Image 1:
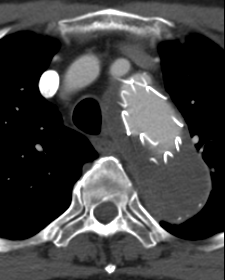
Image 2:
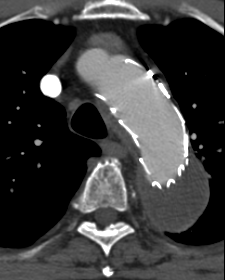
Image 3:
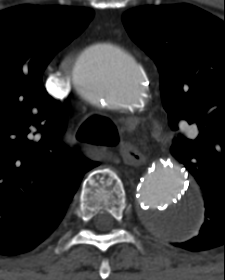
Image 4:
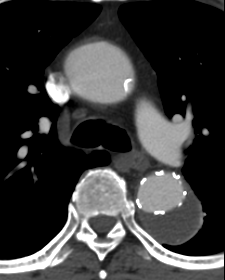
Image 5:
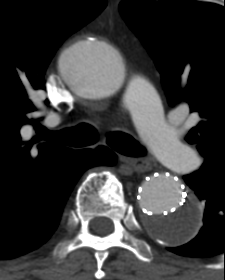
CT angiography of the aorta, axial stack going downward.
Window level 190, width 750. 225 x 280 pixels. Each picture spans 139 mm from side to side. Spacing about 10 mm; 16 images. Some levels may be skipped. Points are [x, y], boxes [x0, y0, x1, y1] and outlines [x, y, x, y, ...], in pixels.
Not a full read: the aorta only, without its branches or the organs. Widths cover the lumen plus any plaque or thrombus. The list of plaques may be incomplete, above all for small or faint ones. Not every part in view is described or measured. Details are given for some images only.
Image 4. Ascending aorta [63, 41, 134, 103]: mild dilatation, diameter about 42 mm. Descending thoracic aorta [137, 172, 201, 242]: dissected segment, 46 x 37 mm. True lumen: [160, 192], on the right anterior side. Non-calcified wall material: [177, 225], along the left posterior wall. Very bright spots ring the wall: stent struts or dense calcium.
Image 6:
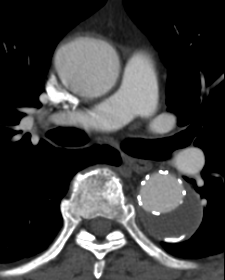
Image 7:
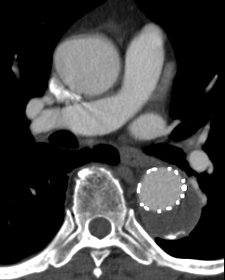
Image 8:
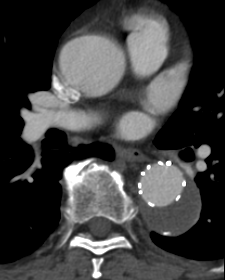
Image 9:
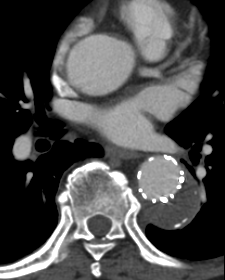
Image 8. Proximal ascending aorta [59, 35, 125, 96]: mildly dilated, measuring 42 by 38 mm. Descending thoracic aorta [140, 165, 199, 233]: dissected segment, measuring 45 by 37 mm. True lumen: [160, 187], on the right anterior side. Non-calcified wall material: [178, 215], along the left posterior wall. Bright stent struts ring the lumen.
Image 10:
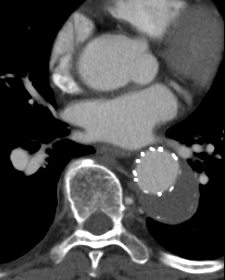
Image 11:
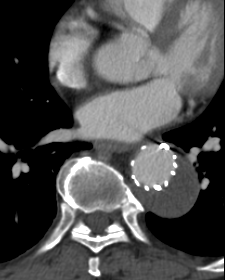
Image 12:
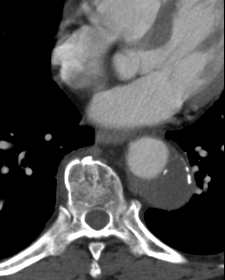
Image 11. Descending thoracic aorta [132, 143, 197, 216]: dissection, 48 x 38 mm. True lumen: [151, 164], along the right anterior wall. Non-calcified wall material: [176, 196], along the left posterior wall. A stent is in place; its struts show as bright spots around the lumen.
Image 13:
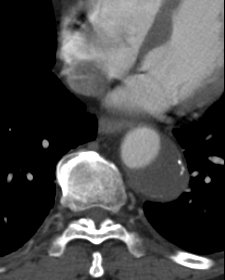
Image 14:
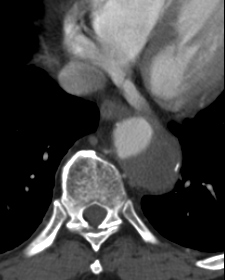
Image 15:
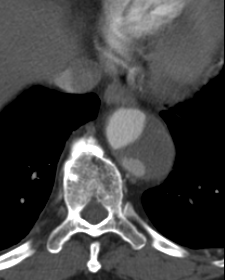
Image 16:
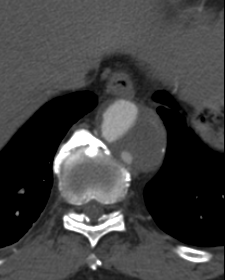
Image 16. Descending thoracic aorta [96, 99, 165, 170]: dissected, with a true and a false lumen, short axis about 35 mm (oblique cut). True lumen: [119, 118], on the right anterior side. False lumen: [126, 157], on the posterior side, near 200 HU. Non-calcified wall material: [100, 113], on the right anterior side; [145, 144], on the left posterior side.
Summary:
Dissection of the aortic arch and descending thoracic aorta, seen from images 1 to 16, widest on image 3 (short axis about 40 mm). Mild dilatation of the ascending aorta, seen from images 4 to 8. The ascending aorta is spared: Stanford type B.